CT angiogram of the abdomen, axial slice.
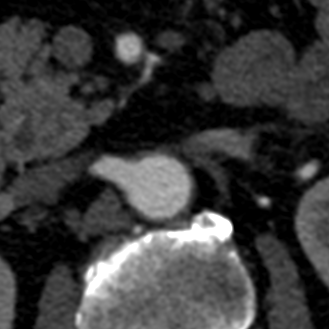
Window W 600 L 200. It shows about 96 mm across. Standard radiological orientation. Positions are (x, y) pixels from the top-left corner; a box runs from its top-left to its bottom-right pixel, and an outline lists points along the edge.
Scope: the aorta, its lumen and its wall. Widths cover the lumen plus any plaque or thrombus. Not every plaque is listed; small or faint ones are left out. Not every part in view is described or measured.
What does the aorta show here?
Abdominal aorta (121, 155)-(189, 219): not aneurysmal, dissected or narrowed, measuring 20 by 18 mm. Contrast-filled lumen: about 280 HU.